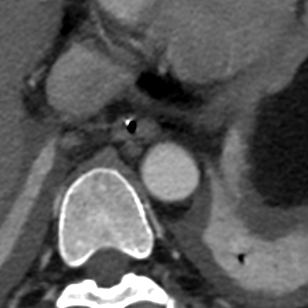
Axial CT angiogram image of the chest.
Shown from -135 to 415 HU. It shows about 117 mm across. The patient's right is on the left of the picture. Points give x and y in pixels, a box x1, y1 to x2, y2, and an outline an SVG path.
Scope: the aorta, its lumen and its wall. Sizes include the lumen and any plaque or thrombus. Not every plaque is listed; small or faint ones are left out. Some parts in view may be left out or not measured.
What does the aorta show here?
Descending aorta: x1=143 y1=145 x2=197 y2=199
- finding: normal
- size: diameter about 21 mm